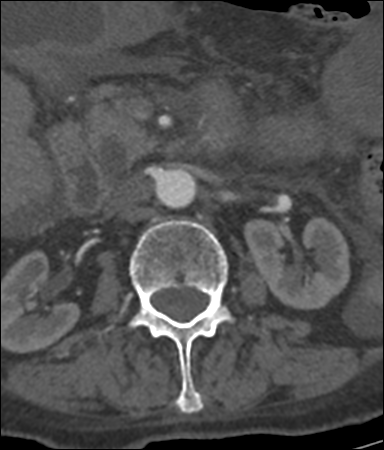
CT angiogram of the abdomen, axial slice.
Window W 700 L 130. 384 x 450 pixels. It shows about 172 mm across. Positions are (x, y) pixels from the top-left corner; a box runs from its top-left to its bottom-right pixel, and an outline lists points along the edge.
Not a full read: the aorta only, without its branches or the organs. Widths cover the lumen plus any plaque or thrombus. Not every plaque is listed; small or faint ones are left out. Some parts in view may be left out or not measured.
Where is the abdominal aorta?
(156, 171)-(194, 204).
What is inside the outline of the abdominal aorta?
Contrast-filled lumen: about 250 HU.
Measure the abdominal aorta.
18 x 15 mm.
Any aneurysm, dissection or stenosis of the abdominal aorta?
Single lumen, without aneurysm or stenosis.